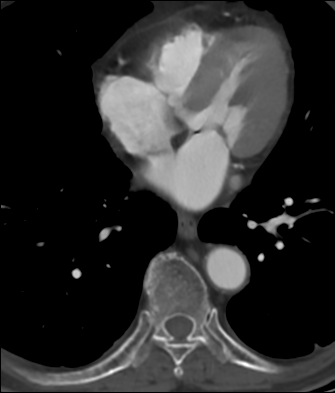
CT angiography of the chest, axial slice.
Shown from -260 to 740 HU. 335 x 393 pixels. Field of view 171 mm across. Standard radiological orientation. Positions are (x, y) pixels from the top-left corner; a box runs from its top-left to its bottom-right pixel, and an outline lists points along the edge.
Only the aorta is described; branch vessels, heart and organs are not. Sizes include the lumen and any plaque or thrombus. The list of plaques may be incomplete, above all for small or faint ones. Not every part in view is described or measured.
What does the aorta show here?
Descending aorta: (208, 249)-(244, 287)
- finding: not aneurysmal, dissected or narrowed
- size: 21 x 18 mm